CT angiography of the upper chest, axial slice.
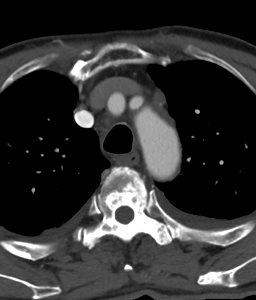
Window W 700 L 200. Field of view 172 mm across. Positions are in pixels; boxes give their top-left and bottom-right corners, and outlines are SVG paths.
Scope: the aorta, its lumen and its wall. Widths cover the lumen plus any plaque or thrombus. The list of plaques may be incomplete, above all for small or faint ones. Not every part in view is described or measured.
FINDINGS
Aortic arch x1=136 y1=109 x2=178 y2=176: single lumen, without aneurysm or stenosis, cut lengthwise, about 23 mm wide.
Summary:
No aneurysm, dissection or stenosis here.